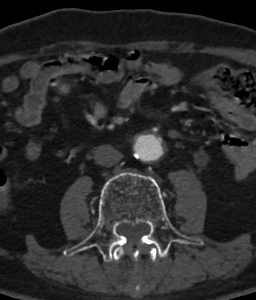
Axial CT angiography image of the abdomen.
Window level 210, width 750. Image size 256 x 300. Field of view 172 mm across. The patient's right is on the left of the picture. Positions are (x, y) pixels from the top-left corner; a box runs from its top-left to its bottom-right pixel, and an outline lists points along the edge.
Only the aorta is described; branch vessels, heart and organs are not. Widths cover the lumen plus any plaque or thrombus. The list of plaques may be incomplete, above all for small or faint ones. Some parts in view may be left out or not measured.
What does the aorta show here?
Abdominal aorta (134, 136)-(161, 160): single lumen, without aneurysm or stenosis, diameter about 18 mm. Calcified plaque: (136, 156), on the right posterior side.